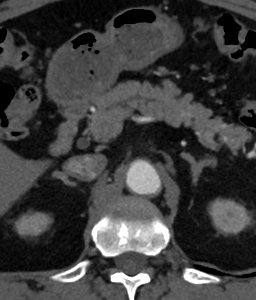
Axial CT angiogram image of the aorta.
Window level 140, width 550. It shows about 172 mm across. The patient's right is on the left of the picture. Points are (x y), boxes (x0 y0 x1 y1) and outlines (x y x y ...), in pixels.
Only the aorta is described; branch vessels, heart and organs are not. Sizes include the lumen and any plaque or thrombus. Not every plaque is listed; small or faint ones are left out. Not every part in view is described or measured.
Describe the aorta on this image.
[{"segment": "aorta", "location": "outline (136 161 144 161 155 170 159 179 159 186 154 192 139 193 128 185 127 172)", "finding": "no aneurysm, dissection or stenosis", "size": "measuring 24 by 21 mm"}]